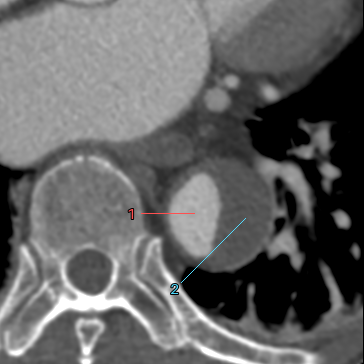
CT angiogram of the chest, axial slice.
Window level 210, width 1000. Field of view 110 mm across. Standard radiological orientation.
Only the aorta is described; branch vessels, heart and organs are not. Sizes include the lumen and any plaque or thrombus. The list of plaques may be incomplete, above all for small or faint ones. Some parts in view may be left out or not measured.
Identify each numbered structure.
1. Lumen of the descending aorta.
2. Wall thickening in the descending aorta.
Non-enhancing wall thickening of the descending aorta.